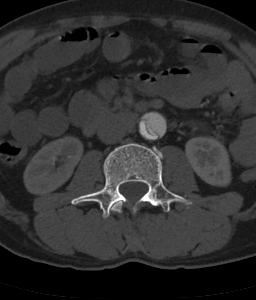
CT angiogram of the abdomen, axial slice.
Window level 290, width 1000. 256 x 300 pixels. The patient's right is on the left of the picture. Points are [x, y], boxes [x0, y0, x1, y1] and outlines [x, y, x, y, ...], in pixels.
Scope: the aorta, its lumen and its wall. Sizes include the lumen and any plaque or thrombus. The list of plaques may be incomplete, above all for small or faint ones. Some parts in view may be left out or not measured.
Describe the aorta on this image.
[{"segment": "abdominal aorta", "location": "[139, 112, 165, 139]", "finding": "dissection", "true lumen": "[144, 132], on the right posterior side, near 400 HU", "false lumen": "[155, 122], along the left anterior wall, near 290 HU"}]